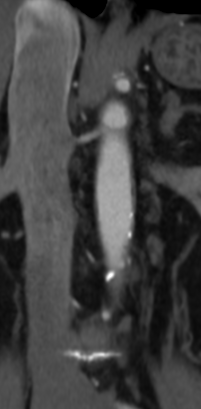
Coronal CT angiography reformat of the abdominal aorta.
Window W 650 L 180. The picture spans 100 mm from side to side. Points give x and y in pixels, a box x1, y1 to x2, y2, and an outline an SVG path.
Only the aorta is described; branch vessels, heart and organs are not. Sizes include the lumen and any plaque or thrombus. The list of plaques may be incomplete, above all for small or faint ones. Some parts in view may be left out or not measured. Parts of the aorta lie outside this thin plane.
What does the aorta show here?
Abdominal aorta: x1=95 y1=103 x2=134 y2=267
- finding: no aneurysm, dissection or stenosis
- size: only partly in this plane
- non-calcified plaque or thrombus: outline M123 127L126 131L125 140L114 131L115 128Z, about 120 HU